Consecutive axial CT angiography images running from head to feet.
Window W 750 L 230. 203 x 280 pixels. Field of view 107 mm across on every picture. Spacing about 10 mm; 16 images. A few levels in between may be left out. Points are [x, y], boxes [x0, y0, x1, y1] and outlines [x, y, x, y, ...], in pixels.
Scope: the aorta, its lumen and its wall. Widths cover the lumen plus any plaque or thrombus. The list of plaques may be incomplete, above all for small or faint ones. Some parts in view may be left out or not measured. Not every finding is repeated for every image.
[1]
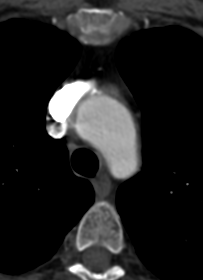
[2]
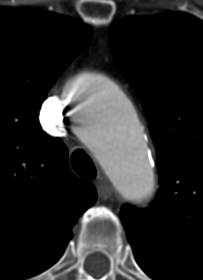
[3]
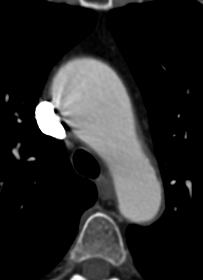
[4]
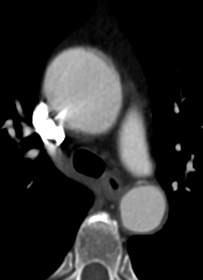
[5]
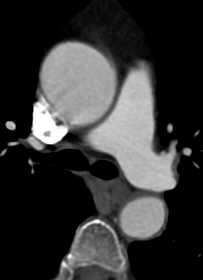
Image 3. Aortic arch outline [80, 58, 91, 58, 107, 65, 116, 74, 126, 92, 130, 102, 137, 141, 154, 170, 160, 188, 160, 203, 157, 211, 146, 221, 133, 221, 120, 211, 118, 195, 108, 162, 74, 132, 74, 128, 61, 117, 61, 110, 52, 105, 53, 79, 63, 66]: wider than usual, seen along its length, about 35 mm in width.
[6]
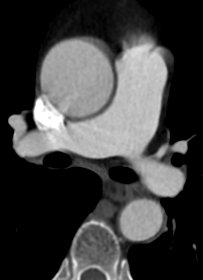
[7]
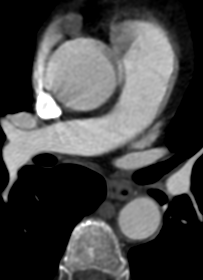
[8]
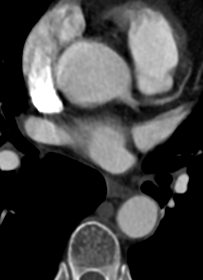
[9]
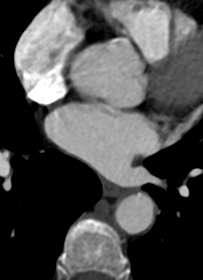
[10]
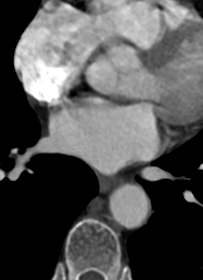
Image 8. Ascending aorta outline [75, 41, 100, 43, 108, 47, 122, 61, 126, 69, 126, 82, 119, 93, 84, 104, 76, 103, 61, 89, 58, 59]: slightly wide (borderline), with no dissection or stenosis, 37 x 33 mm. Descending thoracic aorta outline [135, 196, 144, 196, 156, 206, 154, 225, 142, 236, 129, 236, 122, 230, 118, 222, 119, 210]: no aneurysm, dissection or stenosis, 23 x 20 mm.
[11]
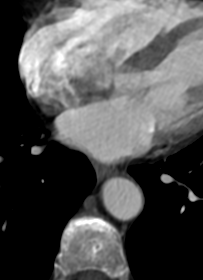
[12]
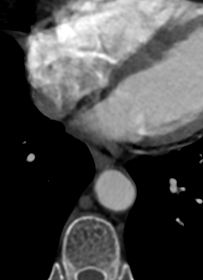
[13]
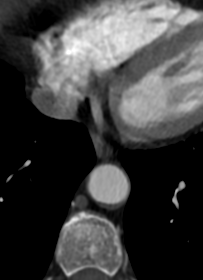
Image 13. Descending thoracic aorta outline [100, 166, 114, 166, 122, 172, 126, 179, 127, 198, 117, 208, 104, 207, 89, 190, 90, 176]: single lumen, without aneurysm or stenosis, measuring 24 by 20 mm. Non-calcified wall material: [112, 206], along the posterior wall.
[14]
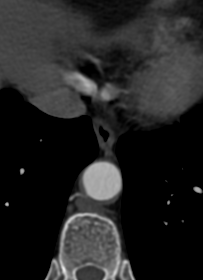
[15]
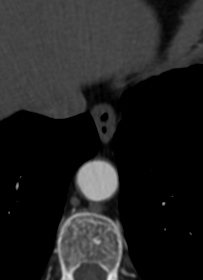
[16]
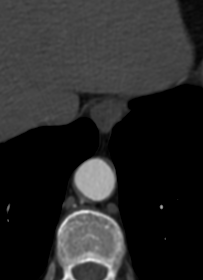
Image 16. Aorta outline [90, 160, 102, 160, 113, 174, 112, 189, 102, 199, 89, 198, 75, 183, 77, 170]: not aneurysmal, dissected or narrowed, measuring 22 by 20 mm.
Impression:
Mild dilatation of the ascending aorta and aortic arch, seen from images 3 to 5. No dissection or stenosis on these images. Atherosclerosis, with calcified and non-calcified wall material.